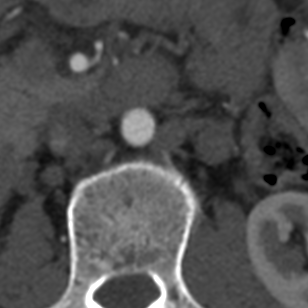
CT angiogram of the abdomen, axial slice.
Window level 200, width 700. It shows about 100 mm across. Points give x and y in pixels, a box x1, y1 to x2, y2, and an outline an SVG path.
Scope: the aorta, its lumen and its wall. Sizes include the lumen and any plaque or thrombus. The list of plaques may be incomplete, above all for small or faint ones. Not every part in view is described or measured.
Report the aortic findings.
[{"segment": "abdominal aorta", "location": "x1=122 y1=108 x2=154 y2=144", "finding": "not aneurysmal, dissected or narrowed", "size": "12 x 11 mm", "contrast-filled lumen": "near 320 HU"}]